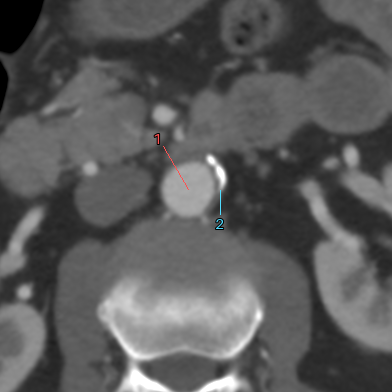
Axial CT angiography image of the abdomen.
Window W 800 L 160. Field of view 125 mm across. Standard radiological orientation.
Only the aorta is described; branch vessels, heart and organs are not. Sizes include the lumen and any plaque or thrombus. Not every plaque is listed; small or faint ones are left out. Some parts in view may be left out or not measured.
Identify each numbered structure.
1. Patent lumen of the abdominal aorta.
2. Wall calcification in the abdominal aorta.
No aneurysm, dissection or stenosis here. Atherosclerosis, with calcified plaque.